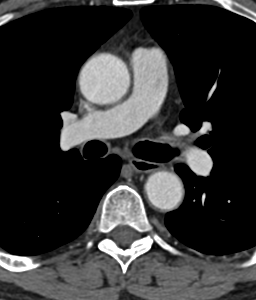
Transverse CT angiography image through the chest.
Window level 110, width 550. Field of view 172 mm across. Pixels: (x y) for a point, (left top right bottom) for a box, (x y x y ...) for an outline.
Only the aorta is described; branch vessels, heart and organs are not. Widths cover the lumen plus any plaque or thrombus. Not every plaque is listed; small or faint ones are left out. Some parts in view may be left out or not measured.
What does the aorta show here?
Ascending aorta outline (100 54 110 54 121 60 129 76 129 83 126 91 113 102 92 102 81 91 81 71 93 57): single lumen, without aneurysm or stenosis, diameter about 33 mm. Contrast-filled lumen: about 250 HU.
Descending aorta outline (158 172 173 174 178 179 181 186 180 199 172 208 166 210 160 210 153 206 145 195 145 186 149 178): no aneurysm, dissection or stenosis, 26 x 25 mm.